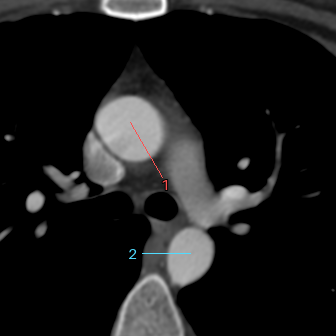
Transverse CT angiogram image through the chest.
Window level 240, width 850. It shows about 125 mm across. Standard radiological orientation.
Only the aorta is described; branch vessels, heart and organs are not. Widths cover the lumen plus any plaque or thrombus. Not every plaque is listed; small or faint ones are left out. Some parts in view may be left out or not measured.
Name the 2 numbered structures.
1. Contrast-filled lumen of the ascending aorta.
2. Contrast-filled lumen of the descending thoracic aorta.
Normal aorta here.